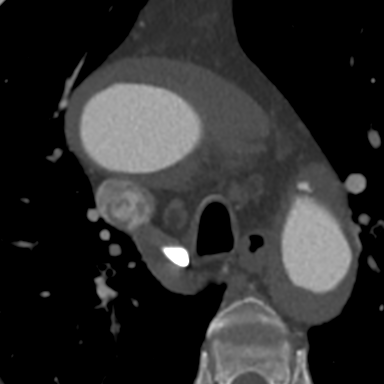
CT angiogram of the chest, axial slice.
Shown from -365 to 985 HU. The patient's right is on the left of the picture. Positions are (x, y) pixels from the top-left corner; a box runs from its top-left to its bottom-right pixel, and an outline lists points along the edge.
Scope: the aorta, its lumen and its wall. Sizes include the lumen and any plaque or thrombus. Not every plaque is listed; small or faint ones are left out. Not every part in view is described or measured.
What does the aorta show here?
Ascending aorta (66, 59)-(268, 182): dissection. True lumen: outline (113, 84) (156, 86) (185, 100) (199, 117) (201, 128) (192, 149) (168, 166) (147, 173) (111, 170) (94, 161) (80, 137) (80, 119) (85, 105), on the right posterior side. False lumen: (182, 170), on the posterior side; (228, 115), along the left anterior wall.
Descending thoracic aorta (267, 164)-(360, 322): dissection, with two lumens. True lumen: outline (300, 197) (311, 199) (335, 218) (351, 251) (346, 273) (334, 288) (322, 292) (296, 285) (283, 262) (283, 232) (287, 216). False lumen: (293, 188); outline (287, 195) (291, 197) (291, 206) (279, 234) (279, 248) (284, 271) (291, 283) (306, 291) (325, 293) (332, 291) (345, 278) (351, 265) (355, 267) (344, 303) (320, 322) (293, 318) (276, 304) (271, 294) (267, 262) (269, 234) (276, 225) (276, 216); outline (314, 164) (325, 167) (339, 184) (337, 200) (344, 209) (344, 216) (358, 228) (355, 236) (360, 250) (356, 256) (352, 254) (354, 248) (340, 222) (321, 203) (300, 194) (302, 190) (309, 192) (310, 185) (298, 182) (296, 177).
The ascending aorta is involved: Stanford type A.